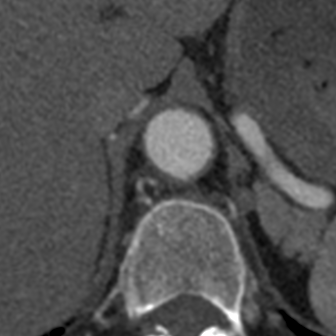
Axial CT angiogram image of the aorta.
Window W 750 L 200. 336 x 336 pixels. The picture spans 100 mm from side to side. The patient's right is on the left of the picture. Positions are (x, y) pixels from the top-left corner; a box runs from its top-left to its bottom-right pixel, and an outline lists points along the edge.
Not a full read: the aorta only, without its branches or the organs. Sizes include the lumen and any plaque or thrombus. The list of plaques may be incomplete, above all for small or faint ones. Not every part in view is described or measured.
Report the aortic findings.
Aorta: (147, 110)-(211, 176)
- finding: not aneurysmal, dissected or narrowed
- size: measuring 21 by 19 mm